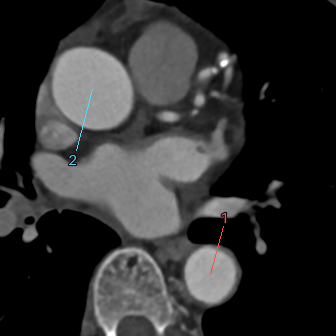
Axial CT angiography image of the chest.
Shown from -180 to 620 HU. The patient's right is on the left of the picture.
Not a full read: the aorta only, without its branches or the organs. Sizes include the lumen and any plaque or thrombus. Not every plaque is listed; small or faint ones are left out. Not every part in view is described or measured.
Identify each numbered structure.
1. Lumen of the descending thoracic aorta.
2. Lumen of the ascending aorta.
No aneurysm, dissection or stenosis here.